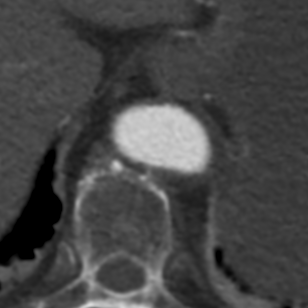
CT angiogram of the chest, axial slice.
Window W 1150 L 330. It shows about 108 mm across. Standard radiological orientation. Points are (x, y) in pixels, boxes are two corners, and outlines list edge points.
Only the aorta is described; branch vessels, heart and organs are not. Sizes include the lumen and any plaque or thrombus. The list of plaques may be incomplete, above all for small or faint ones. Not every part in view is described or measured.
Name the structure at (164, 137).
Patent lumen of the descending thoracic aorta.
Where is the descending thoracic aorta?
Outline (161, 103) (183, 107) (202, 124) (210, 144) (210, 155) (198, 173) (182, 173) (179, 169) (133, 160) (115, 142) (113, 124) (123, 111) (132, 105) (157, 107).
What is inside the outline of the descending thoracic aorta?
Patent lumen: about 640 HU.
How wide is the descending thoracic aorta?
About 23 mm wide, cut at a slant.
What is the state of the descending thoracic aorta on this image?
Single lumen, without aneurysm or stenosis.